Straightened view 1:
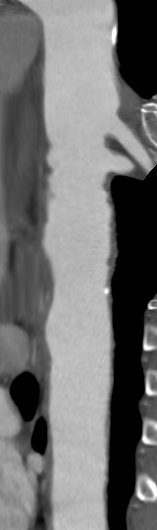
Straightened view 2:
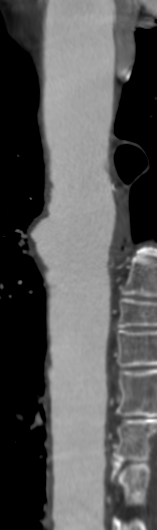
CT angiogram: the aorta straightened along its center line, two perpendicular views.
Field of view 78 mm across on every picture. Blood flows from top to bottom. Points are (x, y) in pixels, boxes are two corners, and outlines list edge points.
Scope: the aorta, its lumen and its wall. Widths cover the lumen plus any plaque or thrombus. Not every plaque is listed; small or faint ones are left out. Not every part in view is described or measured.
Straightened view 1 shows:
Aorta from the ascending part to the descending thoracic part (19, 0)-(120, 529): mild dilatation in the arch, greatest width here about 37 mm. Wall calcification: (106, 291); (114, 33).
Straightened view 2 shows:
Aorta from the ascending part to the descending thoracic part (25, 0)-(116, 529): mildly dilated in the arch, up to about 39 mm wide on this picture. Non-calcified plaque or thrombus: (39, 264); (46, 200).
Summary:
Mild dilatation of the aortic arch. Calcified plaque and non-calcified plaque or thrombus.